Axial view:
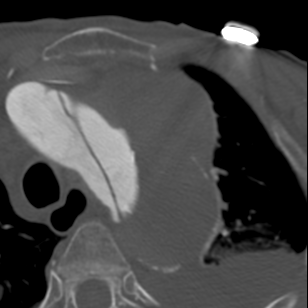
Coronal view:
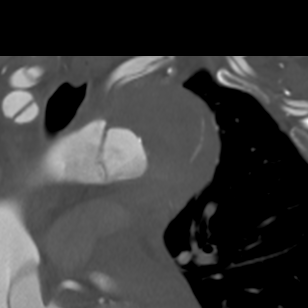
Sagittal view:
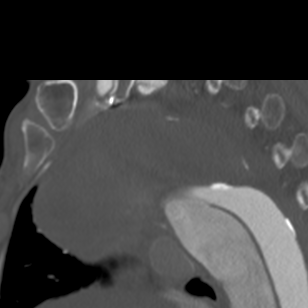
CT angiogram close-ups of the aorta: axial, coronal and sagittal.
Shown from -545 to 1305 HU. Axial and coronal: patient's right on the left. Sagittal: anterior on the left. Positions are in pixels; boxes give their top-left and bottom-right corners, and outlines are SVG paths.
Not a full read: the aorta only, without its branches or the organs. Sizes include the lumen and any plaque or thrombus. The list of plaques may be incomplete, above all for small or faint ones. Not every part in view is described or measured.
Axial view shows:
Aortic arch outline M132 69L165 70L181 77L201 92L212 115L207 170L214 220L201 248L174 270L152 269L137 257L122 239L110 210L84 180L39 152L6 111L39 85L89 104L107 82Z: aneurysm with dissection. True lumen: (x=108, y=145). False lumen: outline M39 85H44L49 92L55 93L69 120L83 137L86 149L113 184L116 190L118 222L112 219L110 210L95 197L76 171L47 159L9 119L7 107Z, about 740 HU. Non-calcified wall material: outline M132 69L165 70L181 77L201 92L212 115L209 161L199 170L212 183L214 220L201 248L171 265L137 257L122 239L117 223L134 212L140 187L135 150L125 130L92 107L107 82Z, on the left side, about 50 HU.
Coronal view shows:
Ascending aorta outline M8 200L18 206L23 226L39 254L37 276L42 303L45 306L58 307H0V202Z: part of a dissection that this cut does not show well, only partly in this plane. True lumen: (x=25, y=292). False lumen: (x=17, y=249), about 750 HU.
Aortic arch outline M137 79H165L167 83H176L186 94L206 105L216 124L210 177L191 191L187 200L151 208L120 204L121 199L111 195L116 189L114 182L45 180L40 162L48 147L58 138L109 114L116 96Z: aneurysm with dissection. True lumen: (x=124, y=158). False lumen: (x=73, y=156), about 620 HU. Non-calcified wall material: (x=165, y=119).
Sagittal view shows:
Aorta from the arch to the descending thoracic part outline M131 103H154L162 116L195 120L217 131L224 144L243 156L251 185L272 199L282 216L204 264L182 246L168 220H154L141 231L126 233L116 248L100 257L61 248L36 213L37 191L48 164L81 127Z: aneurysm with dissection. True lumen: (x=252, y=207). False lumen: (x=205, y=231), near 500 HU. Non-calcified wall material: (x=93, y=199).
Descending aorta outline M283 214L289 219L294 233L297 234L296 242L307 265V307H230L224 285L210 274L204 266L205 262L223 254Z: dissection. True lumen: (x=284, y=263). False lumen: (x=243, y=276), about 430 HU. Calcified plaque: (x=288, y=223).
Summary:
Aneurysm with dissection of the aortic arch and descending aorta. Dissection of the descending aorta. Dissection of the ascending aorta is only partly shown here. On the whole scan this is Stanford type A; other images show the ascending aorta better. Aortic wall calcification.